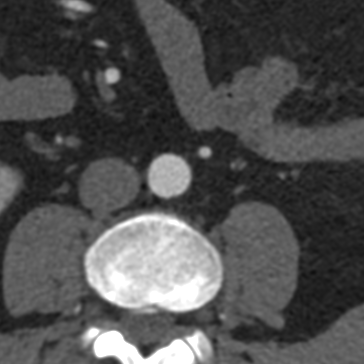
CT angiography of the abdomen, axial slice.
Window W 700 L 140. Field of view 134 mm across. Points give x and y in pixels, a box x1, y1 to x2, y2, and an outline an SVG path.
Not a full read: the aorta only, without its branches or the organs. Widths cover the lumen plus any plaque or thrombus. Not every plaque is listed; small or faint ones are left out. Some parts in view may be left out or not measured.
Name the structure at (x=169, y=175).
Contrast-filled lumen of the abdominal aorta.
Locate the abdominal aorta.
x1=150 y1=156 x2=188 y2=195.
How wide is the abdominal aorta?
Diameter about 15 mm.
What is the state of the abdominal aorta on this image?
Normal.
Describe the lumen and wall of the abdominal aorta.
Contrast-filled lumen: near 270 HU.